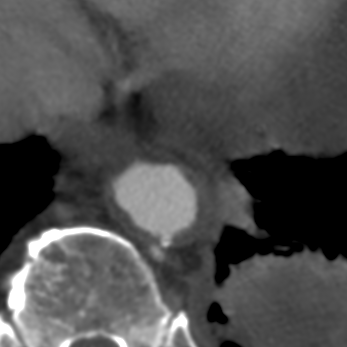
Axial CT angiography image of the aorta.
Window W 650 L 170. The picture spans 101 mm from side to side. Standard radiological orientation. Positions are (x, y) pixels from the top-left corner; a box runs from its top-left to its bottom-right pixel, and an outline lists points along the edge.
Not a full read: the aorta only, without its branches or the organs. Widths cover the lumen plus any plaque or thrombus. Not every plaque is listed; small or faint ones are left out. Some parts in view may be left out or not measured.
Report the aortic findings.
Aorta (112, 161)-(216, 243): non-enhancing thickening of the wall, short axis about 24 mm (oblique cut). Contrast-filled lumen: outline (137, 166) (175, 168) (193, 191) (193, 217) (170, 238) (137, 224) (116, 196) (121, 177), taking 60% of the vessel's area, about 250 HU. Wall thickening: outline (114, 197) (131, 214) (137, 225) (149, 230) (154, 237) (161, 235) (162, 241) (156, 241) (153, 236) (135, 236) (124, 229) (112, 213), on the right posterior side; outline (181, 168) (193, 168) (205, 175) (216, 191) (216, 220) (193, 243) (170, 241) (194, 217) (194, 191) (183, 178), on the left side.